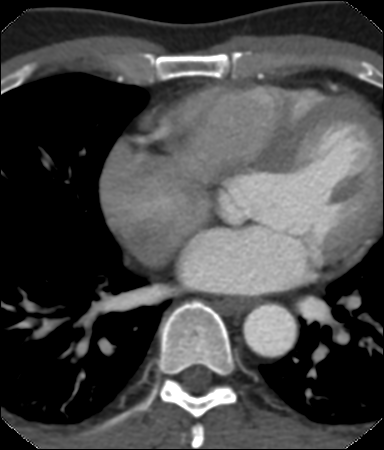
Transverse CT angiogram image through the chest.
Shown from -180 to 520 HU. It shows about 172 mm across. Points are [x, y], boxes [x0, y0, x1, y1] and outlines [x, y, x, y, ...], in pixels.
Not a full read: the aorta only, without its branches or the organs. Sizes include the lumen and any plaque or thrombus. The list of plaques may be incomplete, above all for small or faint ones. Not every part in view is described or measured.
Findings:
Descending aorta [245, 305, 294, 354]: unremarkable, 23 x 22 mm.
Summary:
Normal aorta here.